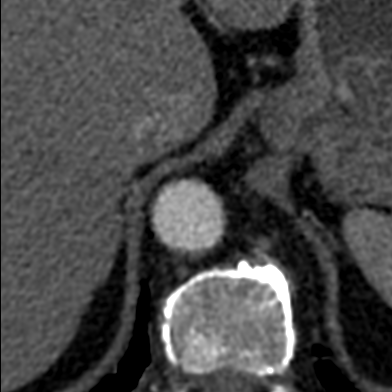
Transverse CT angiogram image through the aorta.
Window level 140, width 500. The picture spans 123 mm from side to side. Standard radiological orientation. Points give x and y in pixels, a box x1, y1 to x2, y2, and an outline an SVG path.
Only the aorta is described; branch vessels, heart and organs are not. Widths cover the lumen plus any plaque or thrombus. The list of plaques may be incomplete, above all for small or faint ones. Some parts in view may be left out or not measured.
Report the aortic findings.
Aorta outline M179 182L203 186L218 203L221 233L207 247H177L167 243L158 232V199L167 188Z: not aneurysmal, dissected or narrowed, 22 x 20 mm.